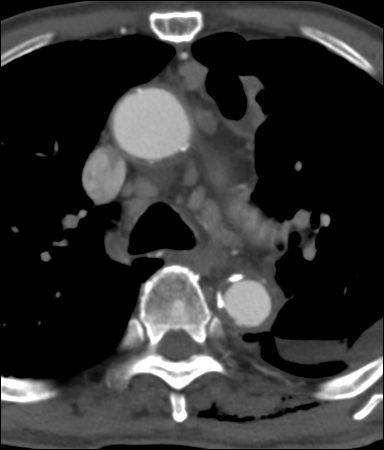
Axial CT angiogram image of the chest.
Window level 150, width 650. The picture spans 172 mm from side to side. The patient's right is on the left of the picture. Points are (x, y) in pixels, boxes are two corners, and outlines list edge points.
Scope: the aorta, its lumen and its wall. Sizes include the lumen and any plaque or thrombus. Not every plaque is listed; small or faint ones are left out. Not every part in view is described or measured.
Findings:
Ascending aorta (116, 89)-(188, 164): single lumen, without aneurysm or stenosis, diameter about 33 mm.
Descending aorta (218, 273)-(273, 329): non-enhancing thickening of the wall, 26 x 25 mm. Patent lumen: outline (241, 280) (257, 282) (269, 297) (267, 316) (257, 324) (238, 324) (227, 310) (225, 294) (234, 282), taking 65% of the vessel's area, near 290 HU. Wall thickening: (226, 285), on the right anterior side; (229, 318), on the right posterior side; (256, 278), along the left anterior wall. Wall calcification: (220, 304), on the right side; (237, 277), on the right anterior side.
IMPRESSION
Non-enhancing wall thickening of the descending aorta. Aortic wall calcification.